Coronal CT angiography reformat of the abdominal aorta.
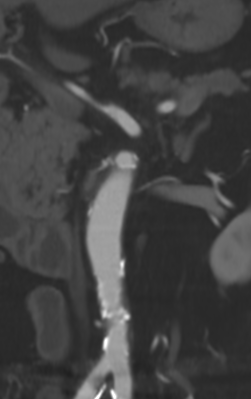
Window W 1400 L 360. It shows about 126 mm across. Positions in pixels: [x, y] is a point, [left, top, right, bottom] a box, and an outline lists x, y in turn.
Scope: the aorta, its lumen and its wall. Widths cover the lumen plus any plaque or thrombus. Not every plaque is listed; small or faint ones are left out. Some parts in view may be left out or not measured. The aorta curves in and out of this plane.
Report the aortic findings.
Abdominal aorta outline [112, 163, 121, 165, 131, 163, 134, 169, 121, 223, 120, 254, 116, 261, 116, 271, 120, 279, 113, 281, 116, 282, 116, 287, 105, 287, 104, 278, 96, 275, 93, 269, 87, 251, 86, 233, 98, 190, 116, 166]: not aneurysmal, dissected or narrowed, up to about 18 mm wide on this picture.
Abdominal aorta outline [110, 317, 113, 317, 119, 325, 125, 325, 129, 374, 111, 372, 89, 374, 111, 344, 112, 330, 107, 319]: no aneurysm, dissection or stenosis, greatest width here about 13 mm.